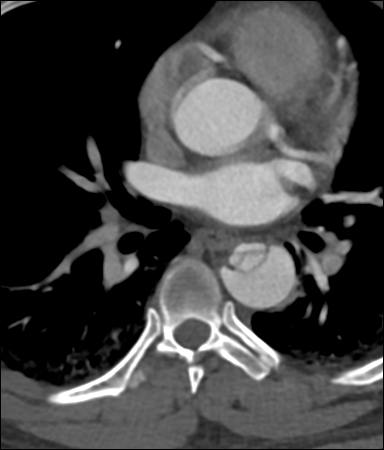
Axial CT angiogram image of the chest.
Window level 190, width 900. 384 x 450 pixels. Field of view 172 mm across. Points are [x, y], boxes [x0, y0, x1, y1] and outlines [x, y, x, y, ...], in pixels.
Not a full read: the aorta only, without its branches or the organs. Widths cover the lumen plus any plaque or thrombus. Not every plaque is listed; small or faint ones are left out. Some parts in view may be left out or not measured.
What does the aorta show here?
Ascending aorta [173, 78, 261, 153]: no aneurysm, dissection or stenosis, short axis about 33 mm (oblique cut).
Descending thoracic aorta [222, 243, 293, 306]: dissected, with a true and a false lumen, about 30 mm across. True lumen: outline [251, 243, 264, 246, 263, 250, 253, 249, 250, 252, 263, 254, 257, 266, 240, 269, 232, 264, 230, 258, 234, 251, 240, 245], along the right anterior wall, near 340 HU. False lumen: [267, 283], near 330 HU.
The ascending aorta is spared here and on the rest of the scan: Stanford type B.